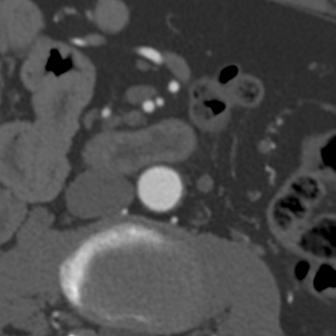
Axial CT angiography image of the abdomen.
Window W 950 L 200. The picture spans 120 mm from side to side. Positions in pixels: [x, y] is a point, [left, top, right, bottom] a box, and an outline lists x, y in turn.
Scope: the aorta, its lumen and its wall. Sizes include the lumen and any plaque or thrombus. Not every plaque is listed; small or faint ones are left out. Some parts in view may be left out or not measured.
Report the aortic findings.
[{"segment": "abdominal aorta", "location": "[139, 167, 180, 209]", "finding": "not aneurysmal, dissected or narrowed", "size": "16 x 15 mm"}]